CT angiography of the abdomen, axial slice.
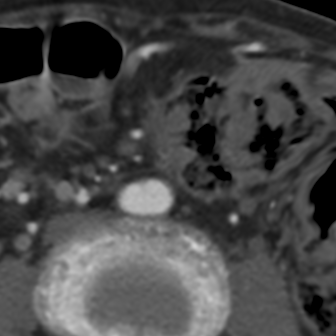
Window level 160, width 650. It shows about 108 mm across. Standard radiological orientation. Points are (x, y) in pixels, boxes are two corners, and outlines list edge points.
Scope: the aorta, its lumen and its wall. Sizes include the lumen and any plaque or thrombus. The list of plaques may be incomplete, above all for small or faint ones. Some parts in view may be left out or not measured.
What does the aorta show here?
[{"segment": "abdominal aorta", "location": "(121, 182)-(168, 213)", "finding": "without aneurysm or stenosis", "size": "short axis about 10 mm, close to where it divides", "contrast-filled lumen": "near 290 HU"}]